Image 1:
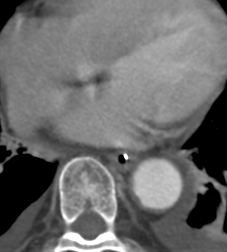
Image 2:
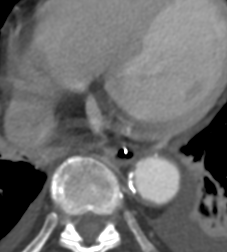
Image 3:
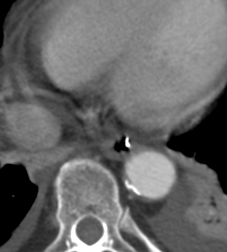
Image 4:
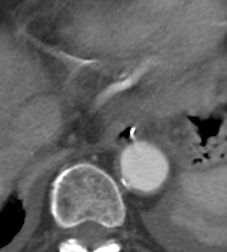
Consecutive axial CT angiogram images running from head to feet.
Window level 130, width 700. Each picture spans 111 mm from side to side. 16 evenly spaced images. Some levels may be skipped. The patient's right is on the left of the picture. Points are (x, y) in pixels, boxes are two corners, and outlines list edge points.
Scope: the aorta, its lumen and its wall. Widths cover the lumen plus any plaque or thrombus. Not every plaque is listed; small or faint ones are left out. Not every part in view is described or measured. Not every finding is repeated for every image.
Image 2. Aorta (127, 152)-(178, 207): no aneurysm, dissection or stenosis, measuring 28 by 25 mm. Lumen: (158, 185). Non-calcified plaque or thrombus: (145, 202), on the posterior side; (146, 155), on the anterior side. Calcified plaque: (131, 187), on the right side.
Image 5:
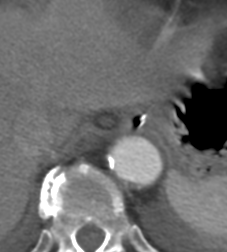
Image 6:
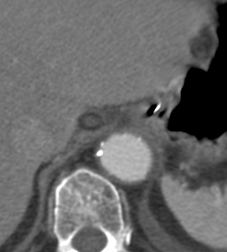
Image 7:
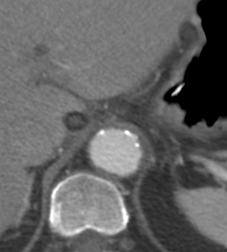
Image 7. Aorta (90, 123)-(143, 176): wider than usual, about 27 mm across. Lumen: (114, 152). Non-calcified plaque or thrombus: (123, 126), along the left anterior wall.
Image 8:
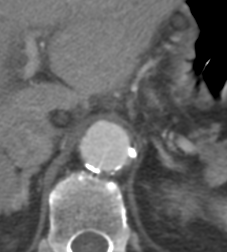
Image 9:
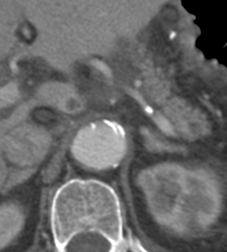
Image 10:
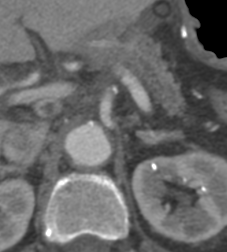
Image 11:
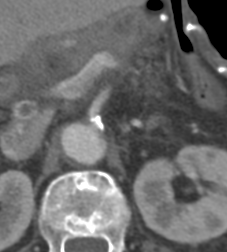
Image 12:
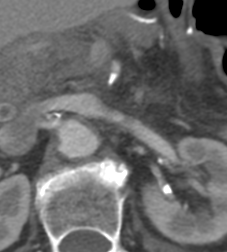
Image 8. Aorta (81, 121)-(135, 173): mildly dilated, about 26 mm across. Calcified plaque: (90, 167), along the right posterior wall; (132, 153), on the left side.
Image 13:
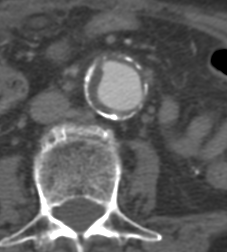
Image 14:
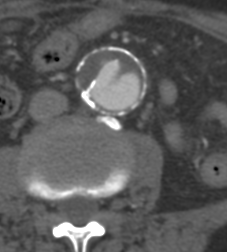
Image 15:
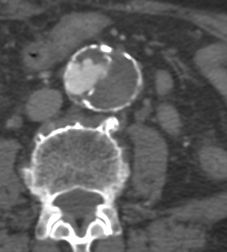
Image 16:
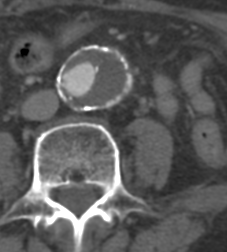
Image 14. Abdominal aorta (77, 46)-(147, 117): aneurysm, 36 x 34 mm. Lumen: (115, 93), on the posterior side. Non-calcified plaque or thrombus: (95, 65), on the right anterior side. Calcified plaque: (91, 103), along the right posterior wall; (127, 52), along the left anterior wall.
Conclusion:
Aneurysm of the abdominal aorta, seen from images 13 to 16, widest on image 14 (short axis about 34 mm). Mild dilatation of the aorta, seen from images 7 to 8. Calcified plaque and non-calcified plaque or thrombus.